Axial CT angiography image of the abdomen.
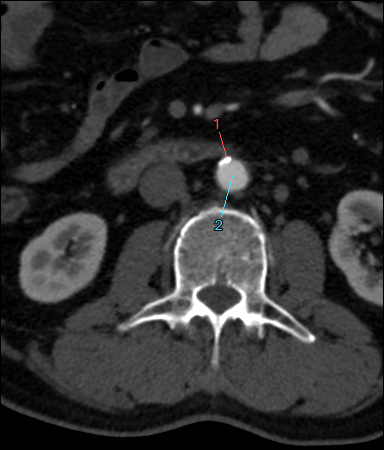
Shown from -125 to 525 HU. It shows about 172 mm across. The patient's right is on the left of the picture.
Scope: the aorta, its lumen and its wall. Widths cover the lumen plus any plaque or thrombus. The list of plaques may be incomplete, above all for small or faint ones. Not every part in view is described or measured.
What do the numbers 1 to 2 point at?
1. Calcified plaque in the abdominal aorta.
2. Contrast-filled lumen of the abdominal aorta.
No aneurysm, dissection or stenosis here. Atherosclerosis, with aortic wall calcification.